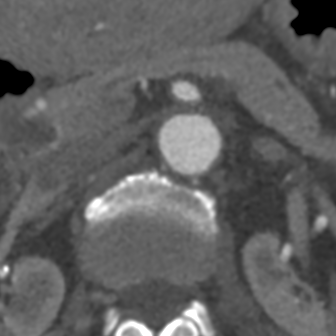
CT angiogram of the aorta, axial slice.
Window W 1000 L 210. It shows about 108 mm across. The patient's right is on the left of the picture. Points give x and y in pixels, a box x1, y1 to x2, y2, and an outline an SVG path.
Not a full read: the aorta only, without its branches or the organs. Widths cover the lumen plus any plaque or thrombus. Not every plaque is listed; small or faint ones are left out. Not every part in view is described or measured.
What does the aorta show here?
Aorta outline M175 116H206L217 129V156L198 173L174 169L160 148V131Z: not aneurysmal, dissected or narrowed, about 19 mm across.